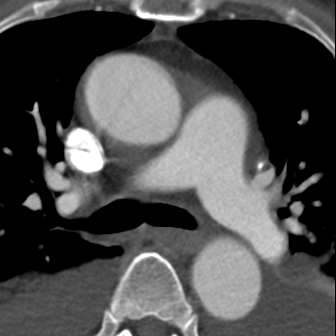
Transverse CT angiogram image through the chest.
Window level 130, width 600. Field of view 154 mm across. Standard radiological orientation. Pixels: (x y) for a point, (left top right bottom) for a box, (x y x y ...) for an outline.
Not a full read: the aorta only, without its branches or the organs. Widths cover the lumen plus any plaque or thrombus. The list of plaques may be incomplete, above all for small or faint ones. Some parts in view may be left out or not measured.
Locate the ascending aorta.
(84 54 180 145).
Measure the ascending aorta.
About 43 mm across.
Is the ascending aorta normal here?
Wider than usual; no dissection or stenosis.
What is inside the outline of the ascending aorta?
Lumen: about 240 HU.
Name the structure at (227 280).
Lumen of the descending aorta.
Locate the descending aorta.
(193 241 260 319).
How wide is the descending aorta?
Diameter about 34 mm.
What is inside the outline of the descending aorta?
Lumen: about 230 HU.
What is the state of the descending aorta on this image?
Mildly dilated; no dissection or stenosis.